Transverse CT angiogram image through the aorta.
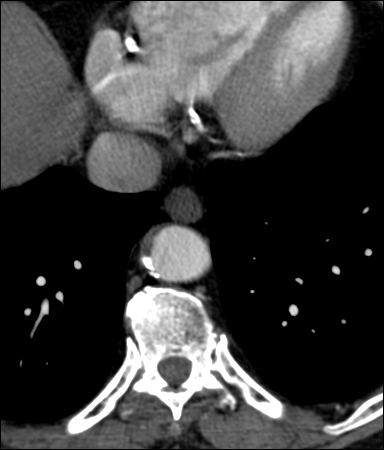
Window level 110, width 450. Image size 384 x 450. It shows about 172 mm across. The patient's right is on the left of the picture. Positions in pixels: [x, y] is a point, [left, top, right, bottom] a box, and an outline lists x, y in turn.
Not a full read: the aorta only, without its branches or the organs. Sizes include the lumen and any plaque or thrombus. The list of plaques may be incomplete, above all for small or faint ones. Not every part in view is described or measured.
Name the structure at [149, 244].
Non-calcified plaque or thrombus in the aorta.
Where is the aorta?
[141, 227, 207, 279].
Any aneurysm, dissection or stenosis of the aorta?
Not aneurysmal, dissected or narrowed.
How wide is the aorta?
Short axis about 24 mm (oblique cut).
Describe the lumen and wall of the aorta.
Contrast-filled lumen: [180, 254], about 210 HU. Non-calcified plaque or thrombus: outline [156, 228, 161, 228, 161, 231, 155, 239, 152, 255, 141, 254, 144, 239], on the right anterior side. Wall calcification: [147, 262], along the right posterior wall.